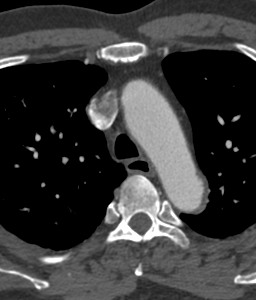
Axial CT angiography image of the upper chest.
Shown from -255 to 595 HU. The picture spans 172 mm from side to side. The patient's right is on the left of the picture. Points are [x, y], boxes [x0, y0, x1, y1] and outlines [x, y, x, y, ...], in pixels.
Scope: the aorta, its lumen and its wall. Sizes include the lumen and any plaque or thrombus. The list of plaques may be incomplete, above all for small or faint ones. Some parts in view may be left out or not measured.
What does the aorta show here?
Aortic arch: outline [135, 81, 144, 82, 154, 89, 167, 103, 177, 121, 194, 168, 194, 174, 202, 187, 200, 202, 192, 209, 180, 208, 172, 201, 166, 191, 156, 165, 129, 127, 122, 96, 126, 87]
- finding: single lumen, without aneurysm or stenosis
- size: cut lengthwise, about 29 mm wide